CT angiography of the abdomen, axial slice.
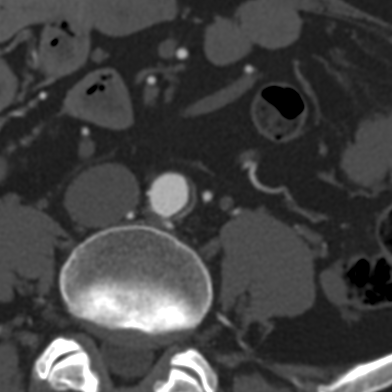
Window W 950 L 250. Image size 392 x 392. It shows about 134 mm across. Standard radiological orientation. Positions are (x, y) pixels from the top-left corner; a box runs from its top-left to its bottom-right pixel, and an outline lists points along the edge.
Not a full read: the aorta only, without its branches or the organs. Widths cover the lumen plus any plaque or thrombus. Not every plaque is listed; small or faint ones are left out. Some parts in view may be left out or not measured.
FINDINGS
Abdominal aorta outline (164, 175) (178, 175) (186, 183) (186, 201) (170, 215) (157, 213) (150, 201) (152, 184): not aneurysmal, dissected or narrowed, 15 x 13 mm.
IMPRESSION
No aneurysm, dissection or stenosis here.